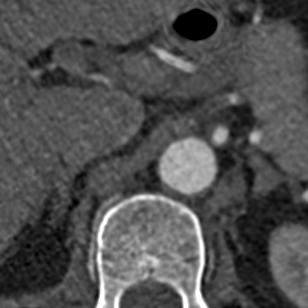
Axial CT angiogram image of the aorta.
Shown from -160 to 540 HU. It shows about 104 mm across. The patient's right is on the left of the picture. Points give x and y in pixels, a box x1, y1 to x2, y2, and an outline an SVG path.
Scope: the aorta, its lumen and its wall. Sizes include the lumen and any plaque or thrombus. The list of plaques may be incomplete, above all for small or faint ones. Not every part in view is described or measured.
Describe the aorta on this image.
Aorta (x=166, y=176): no dissection or stenosis seen.